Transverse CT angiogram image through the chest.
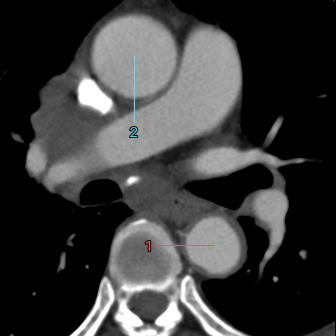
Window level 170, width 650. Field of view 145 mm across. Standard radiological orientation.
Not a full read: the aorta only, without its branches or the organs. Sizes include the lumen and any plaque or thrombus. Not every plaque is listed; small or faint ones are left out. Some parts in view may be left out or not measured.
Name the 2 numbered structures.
1. Contrast-filled lumen of the descending aorta.
2. Contrast-filled lumen of the ascending aorta.
Borderline calibre of the ascending aorta. Atherosclerosis, with non-calcified plaque or thrombus.